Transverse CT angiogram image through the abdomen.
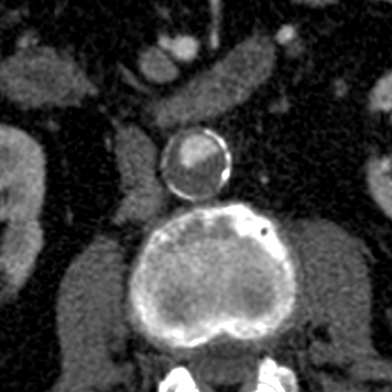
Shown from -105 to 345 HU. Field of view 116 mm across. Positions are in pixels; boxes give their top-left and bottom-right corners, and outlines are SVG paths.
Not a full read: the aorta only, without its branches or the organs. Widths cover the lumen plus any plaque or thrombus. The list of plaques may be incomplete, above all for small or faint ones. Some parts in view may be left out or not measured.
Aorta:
Abdominal aorta outline M189 130H211L231 152V176L219 188L202 193L196 200L173 193L164 170L166 144Z: stenosis, measuring 21 by 20 mm. Lumen: (x=195, y=148), on the anterior side, 20% of the cross-section, near 220 HU. Non-calcified wall material: outline M182 133L188 135L181 144L182 164L191 167L217 150L224 159L217 183L205 193H185L166 176L164 156Z. Calcified plaque: (x=225, y=174), along the left wall.
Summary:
Stenosis of the abdominal aorta. Aortic wall calcification.